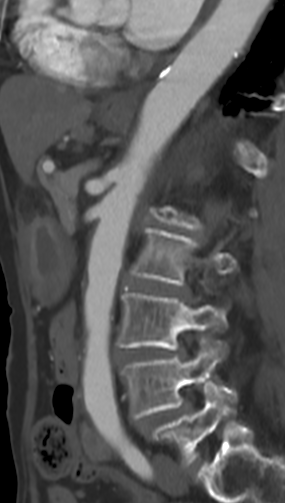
Sagittal CT angiogram reformat of the abdominal aorta.
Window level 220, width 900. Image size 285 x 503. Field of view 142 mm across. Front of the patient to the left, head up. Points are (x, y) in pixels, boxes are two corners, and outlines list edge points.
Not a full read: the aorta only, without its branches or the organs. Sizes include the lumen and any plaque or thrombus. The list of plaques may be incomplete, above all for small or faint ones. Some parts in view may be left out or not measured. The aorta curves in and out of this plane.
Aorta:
Aorta from the descending thoracic part to the abdominal part outline (215, 0) (272, 0) (245, 51) (221, 69) (171, 131) (156, 172) (142, 179) (135, 194) (107, 313) (106, 357) (120, 432) (106, 438) (84, 393) (86, 294) (102, 204) (117, 186) (111, 170) (136, 127) (138, 107) (157, 86) (162, 68) (173, 65) (200, 31): not aneurysmal, dissected or narrowed, only partly in this plane. Non-calcified plaque or thrombus: (123, 158); (217, 4); (256, 26). Wall calcification: (163, 73).
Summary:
No aneurysm, dissection or stenosis here. Atherosclerosis, with calcified and non-calcified wall material.